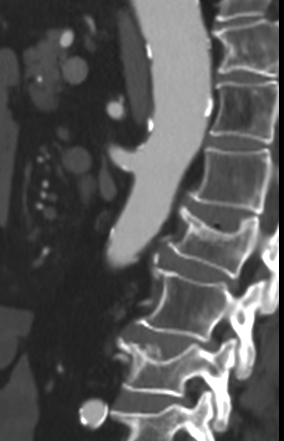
Sagittal CT angiogram reformat of the abdominal aorta.
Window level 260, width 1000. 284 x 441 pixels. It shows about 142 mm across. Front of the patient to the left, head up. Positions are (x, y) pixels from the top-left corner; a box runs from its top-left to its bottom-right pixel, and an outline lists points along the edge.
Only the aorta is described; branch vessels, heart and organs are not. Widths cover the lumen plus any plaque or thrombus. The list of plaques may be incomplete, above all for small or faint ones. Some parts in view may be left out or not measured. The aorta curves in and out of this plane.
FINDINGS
Aorta from the descending thoracic part to the abdominal part outline (132, 0) (199, 0) (200, 17) (212, 39) (213, 104) (203, 148) (184, 170) (159, 231) (136, 254) (139, 260) (114, 264) (107, 252) (109, 236) (134, 183) (134, 174) (124, 166) (130, 165) (133, 151) (152, 132) (149, 118) (155, 107) (152, 59): wider than usual near the diaphragm and in the abdominal part, greatest width here about 30 mm. Calcified plaque: (113, 231); (125, 167); (149, 53); (152, 125); (208, 111).
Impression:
Mild dilatation of the aorta. Atherosclerosis, with calcified plaque.